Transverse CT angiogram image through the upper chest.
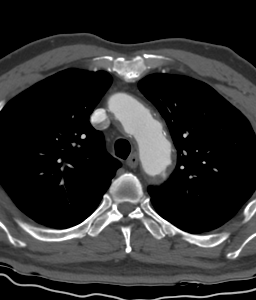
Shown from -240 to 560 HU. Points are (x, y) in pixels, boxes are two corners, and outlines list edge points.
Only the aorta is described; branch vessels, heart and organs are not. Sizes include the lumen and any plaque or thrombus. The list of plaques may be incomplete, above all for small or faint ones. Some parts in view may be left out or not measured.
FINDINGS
Aortic arch outline (115, 94) (125, 94) (140, 103) (143, 102) (152, 111) (159, 115) (168, 132) (173, 149) (173, 166) (168, 176) (159, 183) (149, 183) (144, 179) (141, 173) (139, 144) (136, 138) (125, 130) (121, 121) (109, 108) (109, 100): no aneurysm, dissection or stenosis. Contrast-filled lumen: outline (115, 94) (130, 96) (147, 109) (151, 117) (160, 124) (161, 133) (170, 145) (170, 163) (160, 172) (153, 175) (144, 169) (140, 158) (138, 141) (133, 134) (125, 130) (121, 121) (109, 108) (109, 100). Non-calcified wall material: outline (171, 151) (173, 151) (173, 166) (168, 176) (159, 183) (150, 183) (144, 179) (141, 173) (141, 167) (149, 175) (153, 176) (161, 172) (164, 176) (165, 175) (164, 170) (166, 166) (171, 163); outline (143, 103) (154, 112) (154, 115) (159, 115) (168, 132) (172, 145) (167, 140) (167, 134) (162, 128) (161, 124) (152, 117) (149, 110) (143, 105).
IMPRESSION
No aneurysm, dissection or stenosis here. Atherosclerosis, with non-calcified plaque or thrombus.